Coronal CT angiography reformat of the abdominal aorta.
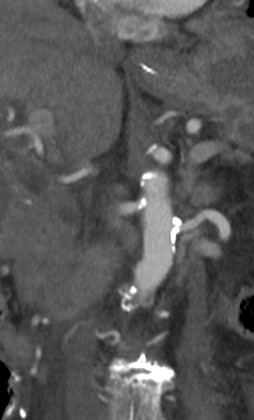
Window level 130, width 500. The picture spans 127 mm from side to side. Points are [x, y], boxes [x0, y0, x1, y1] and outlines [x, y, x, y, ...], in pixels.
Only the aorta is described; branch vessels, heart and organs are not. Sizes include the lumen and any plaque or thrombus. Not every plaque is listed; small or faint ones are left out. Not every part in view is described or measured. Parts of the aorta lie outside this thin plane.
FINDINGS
Abdominal aorta outline [148, 171, 157, 172, 164, 177, 164, 193, 170, 214, 180, 220, 180, 228, 176, 236, 176, 250, 171, 254, 171, 262, 165, 273, 152, 289, 128, 298, 130, 286, 138, 284, 136, 269, 145, 258, 146, 215, 139, 210, 137, 203, 147, 193, 142, 185, 142, 178]: single lumen, without aneurysm or stenosis, greatest width here about 16 mm. Calcified plaque: [133, 289]; [143, 201]; [147, 176]; [176, 221].
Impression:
No aneurysm, dissection or stenosis here. Atherosclerosis, with aortic wall calcification.